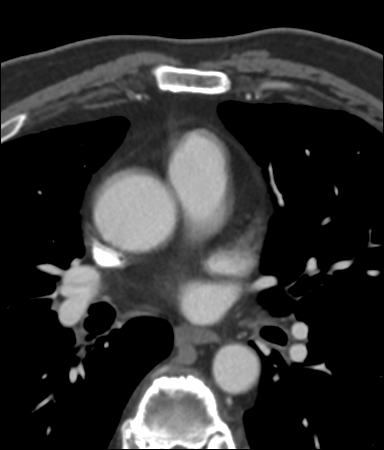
Axial CT angiogram image of the chest.
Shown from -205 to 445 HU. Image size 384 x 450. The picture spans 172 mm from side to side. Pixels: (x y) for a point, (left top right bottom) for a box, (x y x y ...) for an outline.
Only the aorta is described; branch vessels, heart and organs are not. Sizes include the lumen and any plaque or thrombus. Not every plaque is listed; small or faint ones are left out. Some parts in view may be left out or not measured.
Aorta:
Ascending aorta (96 177 173 248): no aneurysm, dissection or stenosis, diameter about 33 mm.
Descending thoracic aorta (215 347 255 390): unremarkable, about 19 mm across.
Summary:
No aneurysm, dissection or stenosis here.